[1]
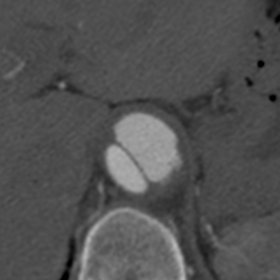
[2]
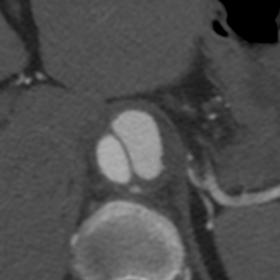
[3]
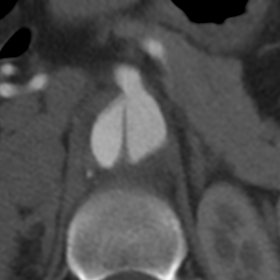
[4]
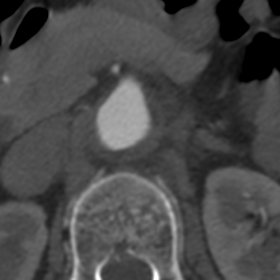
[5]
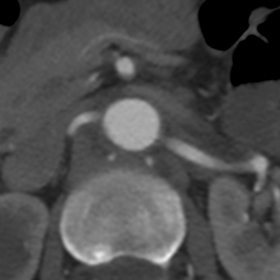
CT angiogram of the aorta, axial stack going downward.
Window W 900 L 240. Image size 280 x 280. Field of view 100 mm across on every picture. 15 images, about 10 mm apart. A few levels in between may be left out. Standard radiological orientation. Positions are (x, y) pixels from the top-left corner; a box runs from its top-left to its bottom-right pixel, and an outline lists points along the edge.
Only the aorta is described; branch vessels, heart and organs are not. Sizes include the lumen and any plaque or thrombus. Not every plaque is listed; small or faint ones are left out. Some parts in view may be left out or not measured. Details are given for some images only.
Image 3. Aorta (91, 97)-(165, 165): dissected, with a true and a false lumen, measuring 29 by 22 mm. True lumen: (106, 140), along the right wall. False lumen: (145, 126), on the left side, about 340 HU.
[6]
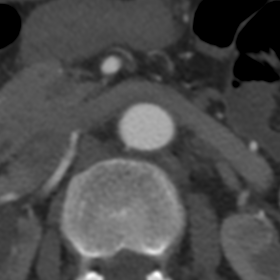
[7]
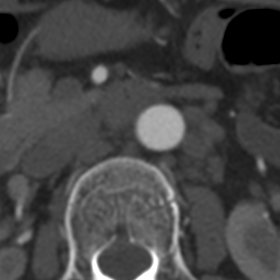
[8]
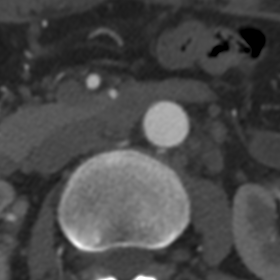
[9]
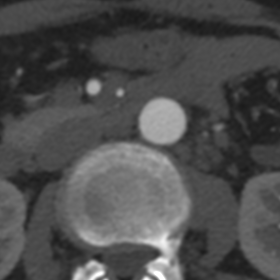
Image 6. Abdominal aorta (119, 104)-(173, 148): single lumen, without aneurysm or stenosis, 20 x 16 mm.
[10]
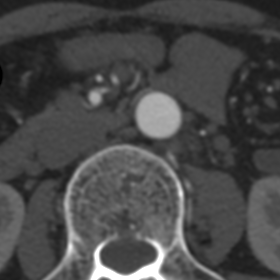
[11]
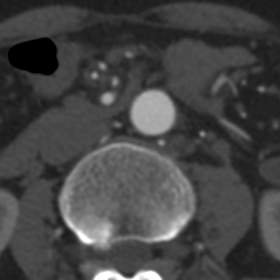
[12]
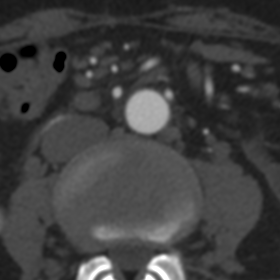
Image 12. Abdominal aorta (127, 91)-(167, 131): no aneurysm, dissection or stenosis, 16 x 15 mm.
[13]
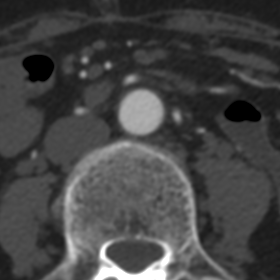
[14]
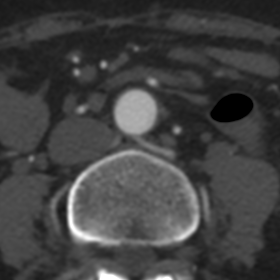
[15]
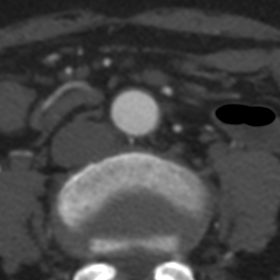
Image 14. Abdominal aorta (116, 91)-(156, 133): no aneurysm, dissection or stenosis, measuring 16 by 15 mm.
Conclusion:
Dissection of the aorta, seen from images 1 to 3, widest on image 1 (short axis about 25 mm).